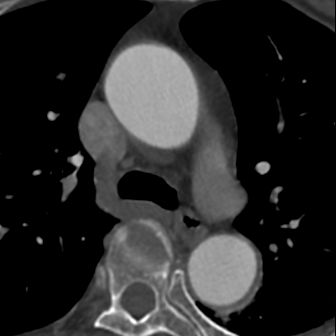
Transverse CT angiography image through the chest.
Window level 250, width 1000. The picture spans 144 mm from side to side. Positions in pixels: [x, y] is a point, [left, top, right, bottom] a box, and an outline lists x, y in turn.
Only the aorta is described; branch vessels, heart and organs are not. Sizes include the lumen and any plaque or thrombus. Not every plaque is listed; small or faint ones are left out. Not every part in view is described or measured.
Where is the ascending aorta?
Outline [141, 44, 153, 44, 172, 50, 185, 62, 194, 78, 197, 89, 196, 122, 189, 137, 178, 145, 152, 145, 134, 135, 117, 118, 106, 96, 106, 77, 112, 63, 126, 49].
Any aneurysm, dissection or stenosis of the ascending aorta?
Mild dilatation; no dissection or stenosis.
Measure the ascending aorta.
Diameter about 42 mm.
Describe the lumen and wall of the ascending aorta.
Patent lumen: about 400 HU.
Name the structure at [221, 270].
Patent lumen of the descending aorta.
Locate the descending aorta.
Outline [213, 236, 238, 238, 254, 253, 255, 273, 249, 287, 237, 300, 227, 304, 202, 300, 190, 280, 189, 260, 194, 250].
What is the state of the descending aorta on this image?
Not aneurysmal, dissected or narrowed.
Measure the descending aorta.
Diameter about 29 mm.
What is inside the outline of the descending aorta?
Patent lumen: near 360 HU.